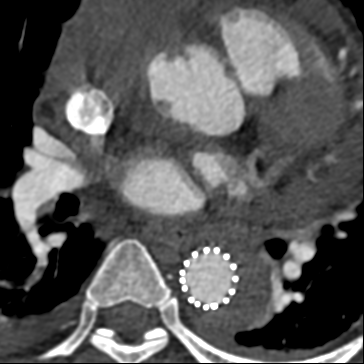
Transverse CT angiogram image through the chest.
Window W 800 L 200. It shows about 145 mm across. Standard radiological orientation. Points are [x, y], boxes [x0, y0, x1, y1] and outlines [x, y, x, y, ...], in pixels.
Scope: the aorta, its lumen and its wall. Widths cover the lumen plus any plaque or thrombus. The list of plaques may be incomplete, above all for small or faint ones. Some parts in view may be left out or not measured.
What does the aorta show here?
Proximal ascending aorta: [146, 45, 242, 134]
- finding: no dissection or stenosis seen; the true width is hard to judge on this cut
- size: short axis about 30 mm (oblique cut)
Descending thoracic aorta: [185, 241, 270, 328]
- finding: dissection
- size: measuring 35 by 34 mm
- true lumen: outline [212, 252, 223, 254, 234, 271, 228, 282, 230, 288, 223, 292, 224, 297, 205, 302, 190, 287, 187, 267, 192, 265, 192, 260, 197, 256], on the right anterior side
- non-calcified wall material: [253, 290], on the left posterior side
A stent is in place; its struts show as bright spots around the lumen.